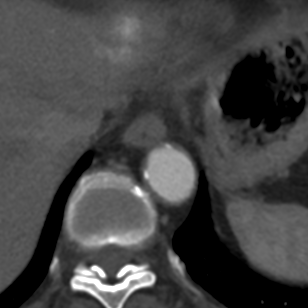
Axial CT angiogram image of the aorta.
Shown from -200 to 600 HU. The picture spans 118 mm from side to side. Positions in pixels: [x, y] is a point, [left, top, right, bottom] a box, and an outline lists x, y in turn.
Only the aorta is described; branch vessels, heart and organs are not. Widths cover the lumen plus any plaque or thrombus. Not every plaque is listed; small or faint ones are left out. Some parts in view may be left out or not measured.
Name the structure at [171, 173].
Lumen of the aorta.
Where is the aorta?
[143, 148, 193, 199].
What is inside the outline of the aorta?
Lumen: near 300 HU. Calcified plaque: [146, 175], along the right wall.
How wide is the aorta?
Measuring 20 by 18 mm.
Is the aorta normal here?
No aneurysm, dissection or stenosis.